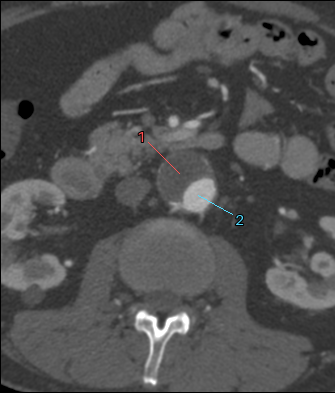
Transverse CT angiogram image through the abdomen.
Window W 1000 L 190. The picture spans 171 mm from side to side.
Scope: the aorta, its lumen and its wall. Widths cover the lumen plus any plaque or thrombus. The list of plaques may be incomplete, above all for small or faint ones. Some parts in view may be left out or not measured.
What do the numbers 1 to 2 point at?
1. False lumen of the abdominal aorta.
2. True lumen of the abdominal aorta.
Dissection of the abdominal aorta.